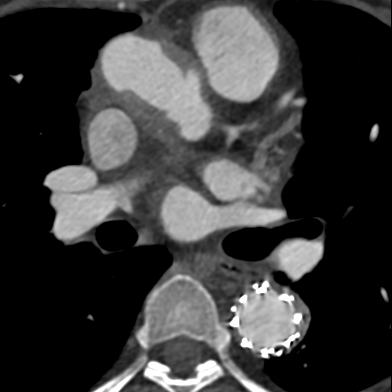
CT angiogram of the chest, axial slice.
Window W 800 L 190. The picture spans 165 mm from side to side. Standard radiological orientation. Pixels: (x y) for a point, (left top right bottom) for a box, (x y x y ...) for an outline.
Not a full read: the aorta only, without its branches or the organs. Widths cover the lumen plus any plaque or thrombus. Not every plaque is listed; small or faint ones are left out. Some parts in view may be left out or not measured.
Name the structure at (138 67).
Contrast-filled lumen of the ascending aorta.
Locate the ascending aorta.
Outline (124 35 156 42 165 56 180 69 194 70 199 75 200 96 210 110 210 124 202 136 187 139 179 126 161 109 149 104 133 91 116 90 106 80 101 69 103 51 109 43).
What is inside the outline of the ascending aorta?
Contrast-filled lumen: near 350 HU.
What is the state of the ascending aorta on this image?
No aneurysm, dissection or stenosis.
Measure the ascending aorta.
Seen along its length, about 23 mm in width.
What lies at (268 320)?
Contrast-filled lumen of the descending aorta.
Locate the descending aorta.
(236 289 308 350).
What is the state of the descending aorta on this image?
Not aneurysmal, dissected or narrowed.
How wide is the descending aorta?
About 29 mm across.
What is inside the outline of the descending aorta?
Contrast-filled lumen: about 360 HU. Bright stent struts ring the lumen.